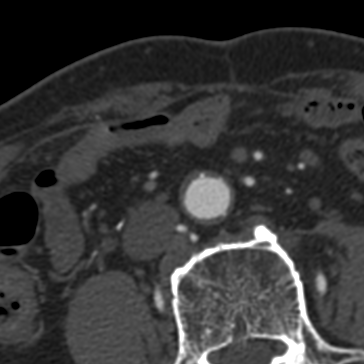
Transverse CT angiography image through the abdomen.
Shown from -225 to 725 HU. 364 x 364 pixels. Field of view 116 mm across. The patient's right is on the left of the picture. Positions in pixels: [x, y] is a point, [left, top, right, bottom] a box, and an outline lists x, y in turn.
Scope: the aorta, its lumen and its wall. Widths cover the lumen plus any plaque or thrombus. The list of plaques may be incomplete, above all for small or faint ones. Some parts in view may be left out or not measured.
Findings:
Abdominal aorta [178, 171, 233, 227]: no aneurysm, dissection or stenosis, about 18 mm across. Patent lumen: [210, 201], about 410 HU. Non-calcified plaque or thrombus: [214, 221], along the posterior wall.
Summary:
No aneurysm, dissection or stenosis here. Atherosclerosis, with non-calcified plaque or thrombus.